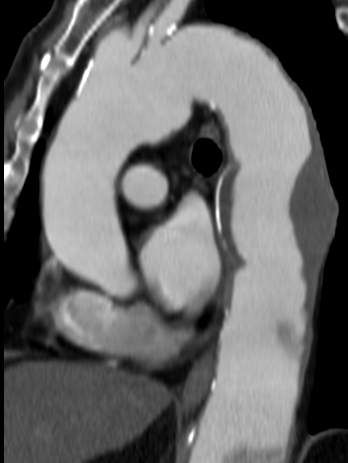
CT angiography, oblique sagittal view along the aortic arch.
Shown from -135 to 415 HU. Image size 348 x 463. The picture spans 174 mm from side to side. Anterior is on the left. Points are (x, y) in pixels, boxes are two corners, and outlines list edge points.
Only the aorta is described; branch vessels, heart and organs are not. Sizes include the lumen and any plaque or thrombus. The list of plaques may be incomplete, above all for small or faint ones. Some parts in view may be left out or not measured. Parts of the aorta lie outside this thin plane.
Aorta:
Aorta from the ascending part to the arch outline (187, 26) (213, 26) (205, 100) (194, 98) (185, 122) (160, 140) (136, 143) (117, 170) (113, 207) (126, 268) (68, 268) (57, 260) (45, 232) (44, 170) (88, 64) (112, 31) (122, 31) (139, 46) (147, 46) (149, 34) (167, 41) (168, 34): dilated in the ascending part, greatest width here about 48 mm. Calcified plaque: (86, 74).
Aorta from the arch to the diaphragm outline (214, 26) (259, 46) (310, 112) (333, 209) (330, 245) (315, 269) (311, 337) (302, 390) (292, 407) (293, 443) (282, 462) (184, 462) (182, 453) (212, 395) (218, 334) (237, 267) (215, 222) (217, 182) (233, 151) (223, 139) (225, 114) (206, 100): aneurysmal, greatest width here about 57 mm. Lumen: outline (215, 27) (252, 41) (275, 61) (306, 117) (310, 150) (287, 202) (302, 260) (304, 329) (296, 344) (296, 398) (284, 448) (257, 454) (244, 446) (223, 462) (190, 462) (217, 378) (234, 280) (246, 265) (231, 227) (241, 165) (225, 114) (206, 99). Non-calcified plaque or thrombus: outline (229, 154) (233, 154) (240, 165) (233, 184) (230, 227) (238, 253) (245, 265) (236, 273) (233, 270) (237, 267) (229, 259) (225, 247) (227, 237) (221, 230) (223, 225) (221, 219) (224, 217) (224, 212) (221, 207) (220, 192) (225, 190) (224, 180) (228, 178); outline (306, 327) (311, 332) (308, 334) (310, 336) (308, 352) (304, 358) (304, 372) (301, 376) (302, 390) (298, 392) (300, 337); outline (306, 109) (320, 144) (321, 165) (328, 179) (327, 190) (333, 209) (329, 244) (322, 250) (322, 264) (315, 269) (318, 277) (313, 284) (314, 309) (310, 311) (308, 325) (303, 314) (306, 292) (300, 274) (303, 260) (288, 215) (290, 192) (311, 150). Calcified plaque: (190, 437); (217, 213).
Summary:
Dilatation of the ascending aorta. Aneurysm of the aortic arch and descending thoracic aorta. Calcified plaque and non-calcified plaque or thrombus.